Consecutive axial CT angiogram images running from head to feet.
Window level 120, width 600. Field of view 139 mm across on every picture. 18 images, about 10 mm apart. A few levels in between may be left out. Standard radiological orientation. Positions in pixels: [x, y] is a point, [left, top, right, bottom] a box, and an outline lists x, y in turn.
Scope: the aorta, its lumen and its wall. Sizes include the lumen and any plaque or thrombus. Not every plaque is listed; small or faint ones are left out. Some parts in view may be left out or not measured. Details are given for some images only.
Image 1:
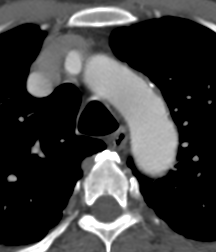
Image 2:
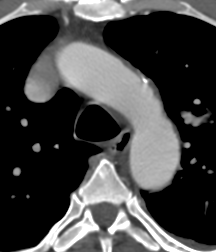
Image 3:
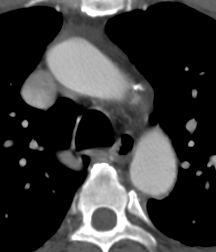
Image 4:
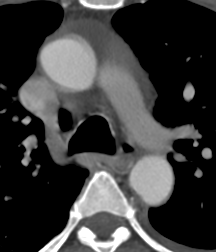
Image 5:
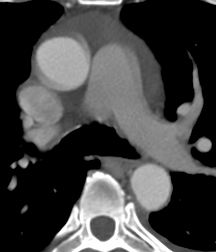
Image 3. Ascending aorta [48, 38, 137, 99]: single lumen, without aneurysm or stenosis, seen along its length, about 31 mm in width. Calcified plaque: [135, 87]. Descending aorta [131, 131, 174, 196]: single lumen, without aneurysm or stenosis, about 28 mm wide, cut at a slant.
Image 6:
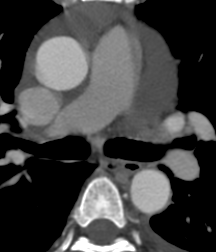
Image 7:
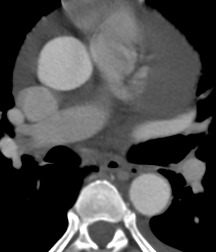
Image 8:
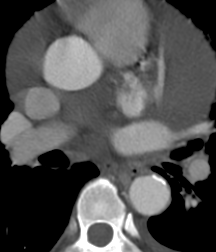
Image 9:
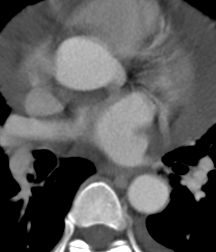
Image 8. Proximal ascending aorta [45, 36, 101, 89]: borderline calibre; not dissected or narrowed, about 36 mm across. Descending aorta [130, 175, 170, 214]: not aneurysmal, dissected or narrowed, about 26 mm across. Calcified plaque: [162, 181], along the left anterior wall.
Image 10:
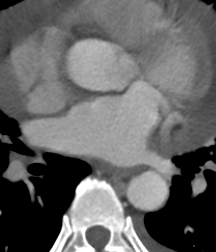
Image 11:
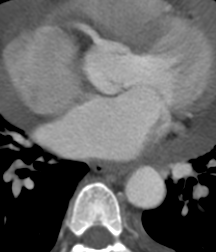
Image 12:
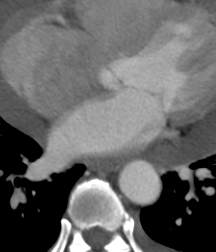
Image 12. Descending aorta [119, 161, 159, 202]: no aneurysm, dissection or stenosis, 28 x 25 mm.
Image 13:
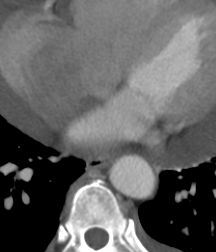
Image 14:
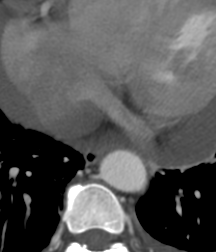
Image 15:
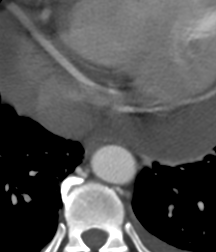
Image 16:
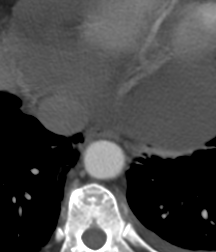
Image 14. Descending aorta [101, 150, 145, 190]: single lumen, without aneurysm or stenosis, about 25 mm wide, cut at a slant.
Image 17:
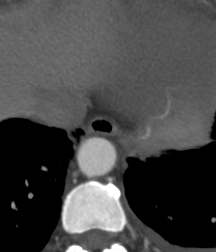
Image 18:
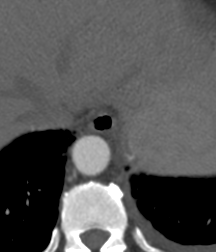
Image 17. Aorta [78, 138, 114, 175]: not aneurysmal, dissected or narrowed, about 24 mm across.
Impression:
Borderline calibre of the ascending aorta, seen from images 4 to 8. No dissection or stenosis on these images. Aortic wall calcification.